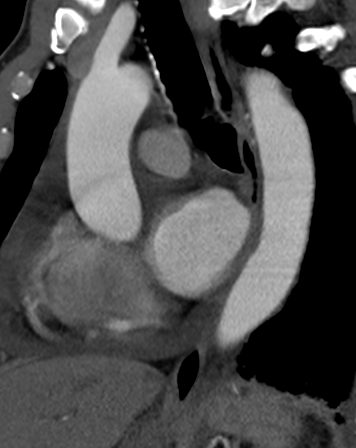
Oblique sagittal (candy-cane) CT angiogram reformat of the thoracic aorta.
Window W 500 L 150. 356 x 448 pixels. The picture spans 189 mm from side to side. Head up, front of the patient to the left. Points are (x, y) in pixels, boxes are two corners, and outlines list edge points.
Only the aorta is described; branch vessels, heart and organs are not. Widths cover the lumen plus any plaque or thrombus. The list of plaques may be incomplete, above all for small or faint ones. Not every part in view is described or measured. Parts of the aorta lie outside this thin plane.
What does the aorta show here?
Ascending aorta: (67, 44)-(150, 216)
- finding: borderline in width, below aneurysm size; no dissection or stenosis
- size: up to about 35 mm wide on this picture
Descending aorta: outline (262, 72) (276, 80) (282, 96) (305, 126) (313, 157) (309, 216) (301, 256) (285, 294) (256, 325) (234, 341) (223, 343) (219, 322) (225, 305) (264, 228) (265, 176) (248, 113) (249, 77)
- finding: single lumen, without aneurysm or stenosis
- size: up to about 26 mm wide on this picture